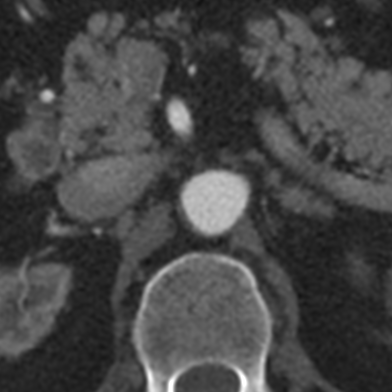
CT angiography of the aorta, axial slice.
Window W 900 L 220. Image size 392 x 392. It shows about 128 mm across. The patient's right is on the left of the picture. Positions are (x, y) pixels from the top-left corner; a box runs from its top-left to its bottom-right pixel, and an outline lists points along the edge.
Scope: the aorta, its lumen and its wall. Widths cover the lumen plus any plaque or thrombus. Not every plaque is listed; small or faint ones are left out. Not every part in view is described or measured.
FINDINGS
Aorta outline (210, 172) (238, 176) (246, 187) (240, 214) (221, 230) (202, 230) (183, 205) (183, 191) (188, 184) (196, 176): not aneurysmal, dissected or narrowed, diameter about 20 mm.
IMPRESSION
No aneurysm, dissection or stenosis here.